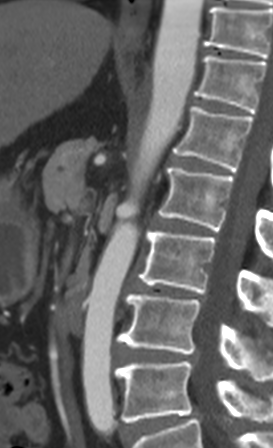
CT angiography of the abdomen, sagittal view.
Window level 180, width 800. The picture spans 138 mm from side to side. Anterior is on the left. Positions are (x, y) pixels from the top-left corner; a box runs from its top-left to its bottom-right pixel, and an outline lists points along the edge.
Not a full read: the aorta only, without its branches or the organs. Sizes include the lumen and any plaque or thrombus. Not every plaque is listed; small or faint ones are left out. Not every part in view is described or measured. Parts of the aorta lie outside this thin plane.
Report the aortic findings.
Aorta from the descending thoracic part to the diaphragm outline (166, 0) (202, 0) (197, 24) (198, 34) (195, 41) (193, 72) (173, 132) (159, 147) (150, 164) (143, 167) (140, 162) (141, 152) (153, 108) (154, 63): no aneurysm, dissection or stenosis, up to about 20 mm wide on this picture.
Abdominal aorta outline (119, 224) (130, 224) (135, 228) (135, 234) (133, 251) (112, 307) (108, 347) (108, 385) (114, 413) (110, 429) (102, 430) (96, 427) (89, 412) (84, 375) (84, 337) (94, 278): single lumen, without aneurysm or stenosis, up to about 13 mm wide on this picture.